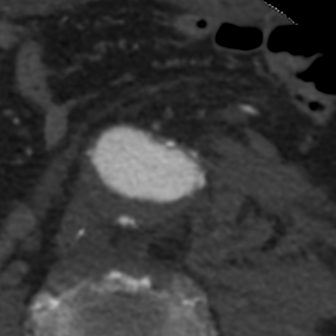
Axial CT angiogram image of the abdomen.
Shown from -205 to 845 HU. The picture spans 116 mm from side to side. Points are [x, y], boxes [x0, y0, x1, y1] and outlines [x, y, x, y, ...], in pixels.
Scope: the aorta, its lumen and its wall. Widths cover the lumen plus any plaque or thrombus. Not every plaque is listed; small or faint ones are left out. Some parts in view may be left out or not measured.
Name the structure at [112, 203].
Non-calcified wall material in the abdominal aorta.
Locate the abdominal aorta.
Outline [116, 126, 144, 130, 171, 141, 179, 149, 193, 153, 203, 173, 203, 182, 182, 197, 167, 218, 150, 226, 117, 224, 101, 216, 87, 196, 87, 149].
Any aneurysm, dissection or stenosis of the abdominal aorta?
Aneurysmal.
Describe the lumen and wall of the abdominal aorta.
Contrast-filled lumen: [134, 166]. Non-calcified wall material: [112, 203], along the right posterior wall, near 50 HU.
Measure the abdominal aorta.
Short axis about 34 mm (oblique cut).